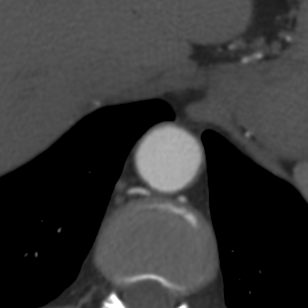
Transverse CT angiography image through the aorta.
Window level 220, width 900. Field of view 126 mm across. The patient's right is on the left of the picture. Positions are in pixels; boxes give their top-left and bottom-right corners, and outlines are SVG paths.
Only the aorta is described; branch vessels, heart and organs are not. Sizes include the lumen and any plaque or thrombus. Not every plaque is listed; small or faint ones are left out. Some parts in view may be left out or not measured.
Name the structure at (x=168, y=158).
Lumen of the aorta.
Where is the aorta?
Outline M163 125H174L186 130L201 147L202 165L199 175L188 186L171 193L148 188L136 168V150L141 140L151 130Z.
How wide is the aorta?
About 28 mm across.
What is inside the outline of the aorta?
Lumen: near 370 HU.
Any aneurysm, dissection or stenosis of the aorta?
No aneurysm, dissection or stenosis.